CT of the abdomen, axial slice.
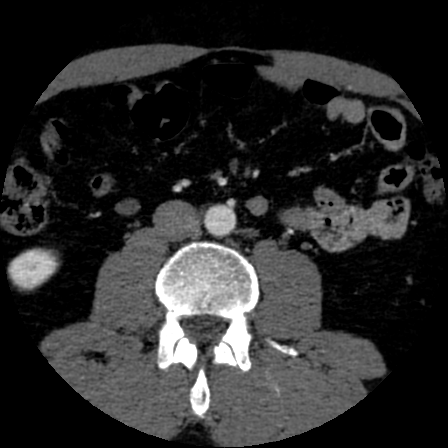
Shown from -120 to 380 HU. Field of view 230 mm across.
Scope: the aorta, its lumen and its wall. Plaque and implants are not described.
Aortic parts shown: abdominal aorta.
IMPRESSION
Contrast-enhanced, arterial phase. Attenuation in the aorta is near 230 HU. Normal aorta.